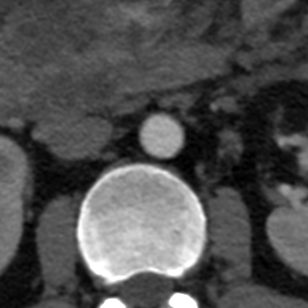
Transverse CT angiogram image through the abdomen.
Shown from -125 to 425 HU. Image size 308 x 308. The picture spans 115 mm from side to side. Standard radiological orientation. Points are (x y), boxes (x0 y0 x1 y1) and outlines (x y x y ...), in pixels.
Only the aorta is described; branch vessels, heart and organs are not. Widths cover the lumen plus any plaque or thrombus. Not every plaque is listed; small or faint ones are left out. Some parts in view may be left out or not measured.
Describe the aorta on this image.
Abdominal aorta: (142 116 181 155)
- finding: unremarkable
- size: measuring 16 by 14 mm
- lumen: about 230 HU